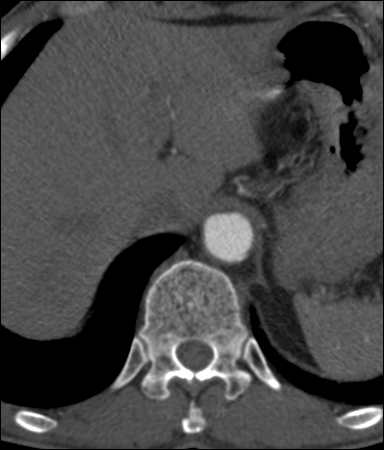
Axial CT angiography image of the aorta.
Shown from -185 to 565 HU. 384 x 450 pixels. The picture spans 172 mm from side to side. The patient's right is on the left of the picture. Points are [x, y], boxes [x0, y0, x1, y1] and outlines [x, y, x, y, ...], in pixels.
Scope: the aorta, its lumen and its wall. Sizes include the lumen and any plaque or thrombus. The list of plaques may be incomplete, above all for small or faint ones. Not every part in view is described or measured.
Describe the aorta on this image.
Aorta outline [216, 215, 239, 215, 248, 222, 251, 240, 240, 260, 225, 260, 207, 248, 206, 223]: no aneurysm, dissection or stenosis, about 21 mm across.